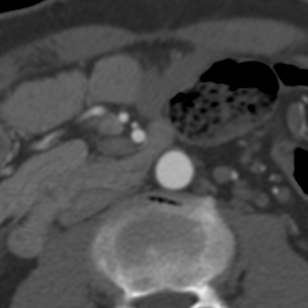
Axial CT angiogram image of the abdomen.
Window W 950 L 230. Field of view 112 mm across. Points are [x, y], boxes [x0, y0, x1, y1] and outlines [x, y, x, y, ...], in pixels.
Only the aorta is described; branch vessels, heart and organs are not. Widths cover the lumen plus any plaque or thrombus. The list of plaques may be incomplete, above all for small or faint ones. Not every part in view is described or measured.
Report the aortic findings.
Abdominal aorta [157, 151, 191, 187]: unremarkable, measuring 14 by 13 mm.